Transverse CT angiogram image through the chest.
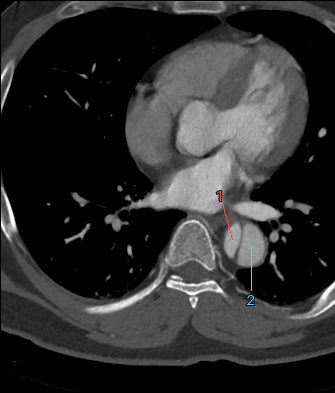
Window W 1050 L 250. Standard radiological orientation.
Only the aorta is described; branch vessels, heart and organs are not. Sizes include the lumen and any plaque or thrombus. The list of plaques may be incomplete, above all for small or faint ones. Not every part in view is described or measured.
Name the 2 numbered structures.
1. True lumen of the descending aorta.
2. False lumen of the descending aorta.
Dissection of the descending aorta.